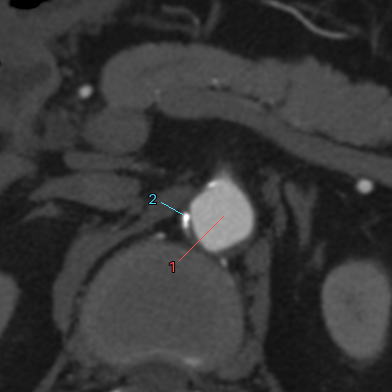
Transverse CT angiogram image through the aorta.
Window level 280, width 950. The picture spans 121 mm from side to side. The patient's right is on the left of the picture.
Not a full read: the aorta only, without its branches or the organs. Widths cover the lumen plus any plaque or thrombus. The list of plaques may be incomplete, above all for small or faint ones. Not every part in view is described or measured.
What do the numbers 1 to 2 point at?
1. Contrast-filled lumen of the aorta.
2. Calcified plaque in the aorta.
No aneurysm, dissection or stenosis here. Calcified plaque.